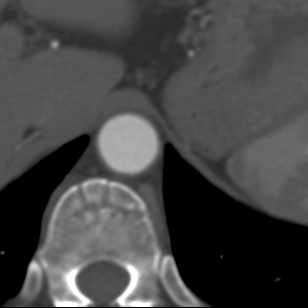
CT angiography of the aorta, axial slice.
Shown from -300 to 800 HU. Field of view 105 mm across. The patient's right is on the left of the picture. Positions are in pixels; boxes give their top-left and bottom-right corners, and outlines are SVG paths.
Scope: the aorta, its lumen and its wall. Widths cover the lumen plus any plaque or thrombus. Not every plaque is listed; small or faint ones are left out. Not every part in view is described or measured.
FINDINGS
Aorta x1=99 y1=115 x2=157 y2=171: not aneurysmal, dissected or narrowed, 20 x 19 mm.
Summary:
No aneurysm, dissection or stenosis here.